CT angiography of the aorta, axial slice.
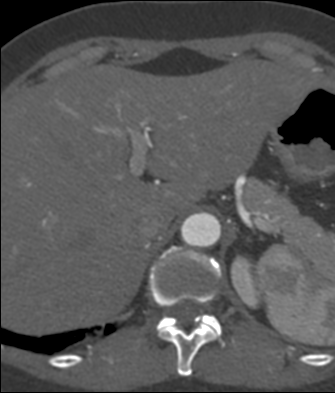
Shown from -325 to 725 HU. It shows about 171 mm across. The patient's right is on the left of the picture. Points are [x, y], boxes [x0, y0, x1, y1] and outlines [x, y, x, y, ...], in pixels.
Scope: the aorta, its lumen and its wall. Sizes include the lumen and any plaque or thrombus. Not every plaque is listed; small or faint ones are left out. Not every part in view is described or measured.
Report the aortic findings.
Aorta: [182, 214, 219, 245]
- finding: not aneurysmal, dissected or narrowed
- size: 20 x 16 mm
- contrast-filled lumen: near 420 HU